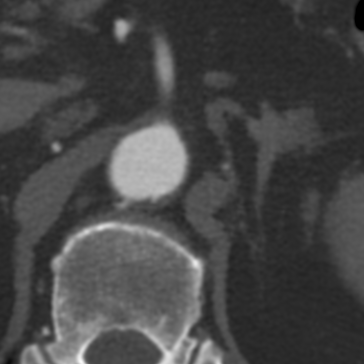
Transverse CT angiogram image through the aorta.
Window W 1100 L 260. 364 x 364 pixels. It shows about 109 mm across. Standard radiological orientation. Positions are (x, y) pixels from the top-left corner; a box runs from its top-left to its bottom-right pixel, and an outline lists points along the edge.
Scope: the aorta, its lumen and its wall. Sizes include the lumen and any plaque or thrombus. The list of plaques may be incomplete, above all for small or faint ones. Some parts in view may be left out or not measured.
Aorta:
Aorta (109, 123)-(187, 205): single lumen, without aneurysm or stenosis, diameter about 24 mm. Lumen: near 480 HU.
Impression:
No aneurysm, dissection or stenosis here.